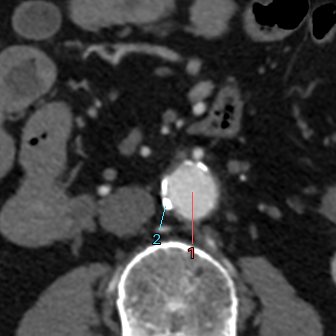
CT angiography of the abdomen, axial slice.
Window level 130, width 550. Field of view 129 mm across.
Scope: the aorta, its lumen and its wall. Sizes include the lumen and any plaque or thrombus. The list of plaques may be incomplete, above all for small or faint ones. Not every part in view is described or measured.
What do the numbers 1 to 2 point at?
1. Patent lumen of the abdominal aorta.
2. Wall calcification in the abdominal aorta.
No aneurysm, dissection or stenosis here. Atherosclerosis, with aortic wall calcification.